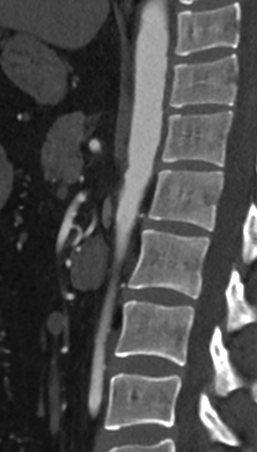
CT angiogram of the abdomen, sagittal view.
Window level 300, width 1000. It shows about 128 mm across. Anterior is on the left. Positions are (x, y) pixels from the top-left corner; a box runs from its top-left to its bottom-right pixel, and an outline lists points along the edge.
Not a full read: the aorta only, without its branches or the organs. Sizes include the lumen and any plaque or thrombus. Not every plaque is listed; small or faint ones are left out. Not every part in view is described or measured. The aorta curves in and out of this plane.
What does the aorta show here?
Aorta from the descending thoracic part to the abdominal part: outline (150, 0) (163, 0) (166, 16) (167, 48) (161, 101) (162, 123) (151, 165) (151, 174) (143, 187) (123, 253) (118, 253) (116, 214) (120, 193) (124, 187) (124, 174) (129, 166) (128, 148) (135, 102) (136, 41) (142, 25) (142, 12)
- finding: normal
- size: up to about 16 mm wide on this picture